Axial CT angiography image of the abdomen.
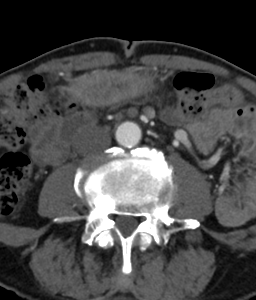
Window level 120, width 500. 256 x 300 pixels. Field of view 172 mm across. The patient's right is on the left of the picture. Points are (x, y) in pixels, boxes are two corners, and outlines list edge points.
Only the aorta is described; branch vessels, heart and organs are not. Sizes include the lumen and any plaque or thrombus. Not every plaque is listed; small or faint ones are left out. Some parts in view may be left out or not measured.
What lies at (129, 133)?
Patent lumen of the abdominal aorta.
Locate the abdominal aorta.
(117, 123)-(139, 146).
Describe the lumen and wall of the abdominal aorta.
Patent lumen: about 240 HU.
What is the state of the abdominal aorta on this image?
No aneurysm, dissection or stenosis.
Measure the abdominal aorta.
About 16 mm across.